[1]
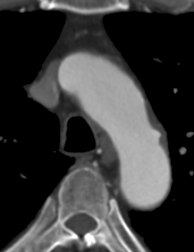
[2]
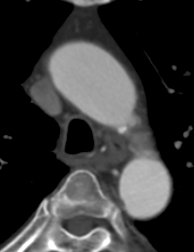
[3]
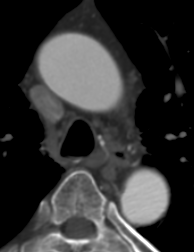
Consecutive axial CT angiography images running from head to feet.
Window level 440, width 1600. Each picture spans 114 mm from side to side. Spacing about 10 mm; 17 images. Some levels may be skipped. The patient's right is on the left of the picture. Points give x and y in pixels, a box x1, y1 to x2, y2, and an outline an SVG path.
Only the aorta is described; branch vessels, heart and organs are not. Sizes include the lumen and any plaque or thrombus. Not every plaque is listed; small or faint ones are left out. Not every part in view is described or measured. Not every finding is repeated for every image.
Image 2. Aortic arch outline M76 42L93 44L110 54L124 69L133 84L136 101L147 113V128L155 141V153L169 178L167 201L151 216L130 215L119 196L120 175L133 158L127 138L113 127L83 113L52 81L49 71L51 56L63 45Z: mildly dilated, seen along its length, about 36 mm in width. Wall calcification: (x=123, y=129).
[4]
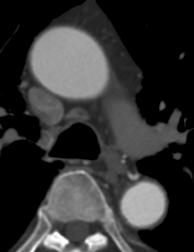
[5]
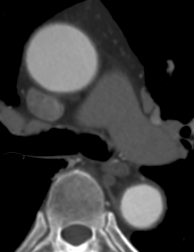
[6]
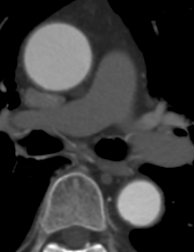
Image 5. Ascending aorta x1=26 y1=24 x2=97 y2=91: mild dilatation, diameter about 41 mm. Descending aorta x1=120 y1=184 x2=162 y2=227: not aneurysmal, dissected or narrowed, about 26 mm across.
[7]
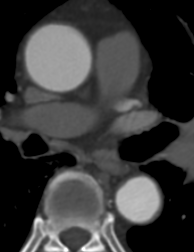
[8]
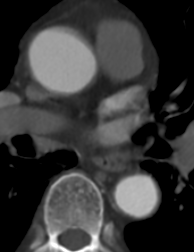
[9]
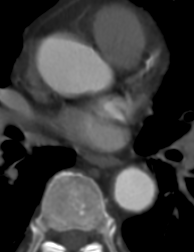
Image 8. Proximal ascending aorta x1=29 y1=28 x2=95 y2=92: slightly wide (borderline), with no dissection or stenosis, diameter about 38 mm. Descending aorta x1=115 y1=175 x2=157 y2=217: no aneurysm, dissection or stenosis, 26 x 25 mm.
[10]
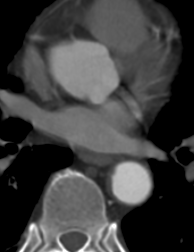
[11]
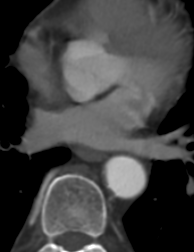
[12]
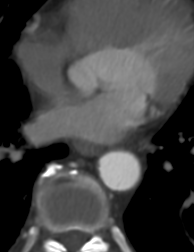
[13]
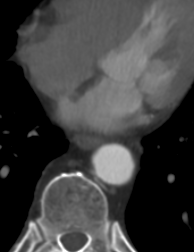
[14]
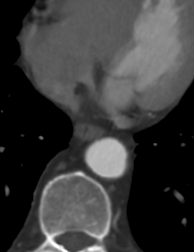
Image 11. Descending aorta x1=104 y1=156 x2=145 y2=197: single lumen, without aneurysm or stenosis, 26 x 24 mm.
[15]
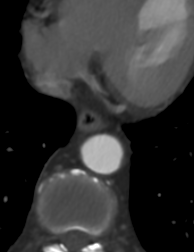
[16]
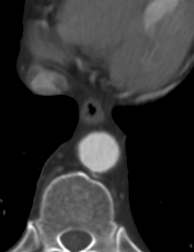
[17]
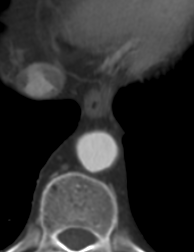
Image 15. Descending aorta x1=82 y1=135 x2=122 y2=173: single lumen, without aneurysm or stenosis, about 24 mm across.
Conclusion:
Mild dilatation of the ascending aorta and aortic arch, seen from images 2 to 7. No dissection or stenosis on these images. Calcified and non-calcified wall material.